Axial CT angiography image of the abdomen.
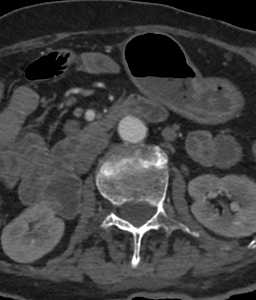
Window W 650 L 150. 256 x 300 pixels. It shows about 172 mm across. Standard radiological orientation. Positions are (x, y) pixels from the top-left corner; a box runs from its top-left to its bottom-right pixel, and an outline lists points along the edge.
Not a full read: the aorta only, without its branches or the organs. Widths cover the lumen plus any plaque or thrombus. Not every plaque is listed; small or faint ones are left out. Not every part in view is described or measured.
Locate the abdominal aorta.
(119, 115)-(148, 143).
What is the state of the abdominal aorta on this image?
No aneurysm, dissection or stenosis.
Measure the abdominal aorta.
Diameter about 20 mm.
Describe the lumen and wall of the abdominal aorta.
Contrast-filled lumen: near 240 HU.